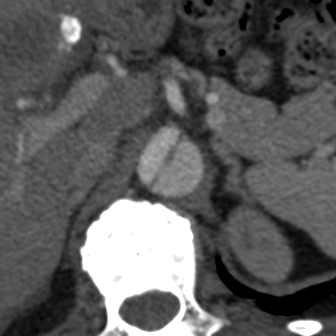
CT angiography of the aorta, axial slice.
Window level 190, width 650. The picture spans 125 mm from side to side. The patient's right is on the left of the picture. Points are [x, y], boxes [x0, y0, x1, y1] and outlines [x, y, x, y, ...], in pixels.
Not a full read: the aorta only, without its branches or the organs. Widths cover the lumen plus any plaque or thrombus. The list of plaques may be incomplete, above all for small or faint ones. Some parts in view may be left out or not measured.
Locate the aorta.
[140, 135, 201, 195].
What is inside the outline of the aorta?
True lumen: outline [166, 135, 176, 135, 174, 145, 167, 150, 158, 172, 149, 183, 145, 183, 140, 176, 143, 150, 154, 137], along the right anterior wall. False lumen: outline [181, 143, 191, 143, 196, 148, 200, 156, 201, 176, 188, 192, 165, 195, 157, 191, 154, 184, 163, 166, 169, 166, 175, 158, 177, 145], on the left posterior side, about 210 HU.
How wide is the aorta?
About 23 mm across.
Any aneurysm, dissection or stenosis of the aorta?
Dissection, with two lumens.